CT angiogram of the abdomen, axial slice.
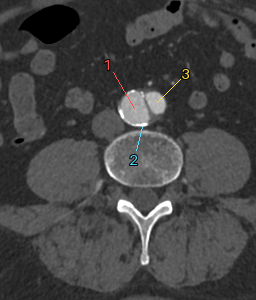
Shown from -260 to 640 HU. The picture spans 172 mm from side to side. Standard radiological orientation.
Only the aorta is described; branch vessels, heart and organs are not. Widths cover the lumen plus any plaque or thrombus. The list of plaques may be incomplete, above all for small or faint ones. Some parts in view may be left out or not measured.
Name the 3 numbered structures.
1. False lumen of the abdominal aorta.
2. Calcified plaque in the abdominal aorta.
3. True lumen of the abdominal aorta.
Dissection of the abdominal aorta. Calcified plaque.